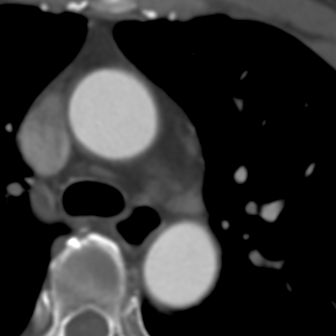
CT angiogram of the chest, axial slice.
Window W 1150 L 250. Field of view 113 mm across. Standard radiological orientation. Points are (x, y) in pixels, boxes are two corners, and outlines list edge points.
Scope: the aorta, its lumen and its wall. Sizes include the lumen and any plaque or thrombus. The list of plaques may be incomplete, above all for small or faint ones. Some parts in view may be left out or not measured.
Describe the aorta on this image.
[{"segment": "ascending aorta", "location": "(70, 71)-(154, 157)", "finding": "single lumen, without aneurysm or stenosis", "size": "about 29 mm across"},
{"segment": "descending thoracic aorta", "location": "(143, 224)-(214, 305)", "finding": "unremarkable", "size": "28 x 23 mm"}]